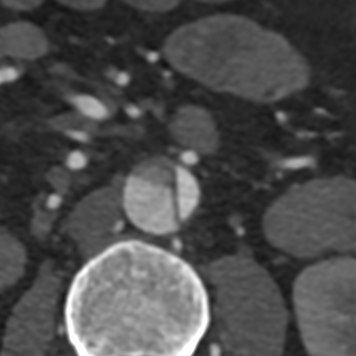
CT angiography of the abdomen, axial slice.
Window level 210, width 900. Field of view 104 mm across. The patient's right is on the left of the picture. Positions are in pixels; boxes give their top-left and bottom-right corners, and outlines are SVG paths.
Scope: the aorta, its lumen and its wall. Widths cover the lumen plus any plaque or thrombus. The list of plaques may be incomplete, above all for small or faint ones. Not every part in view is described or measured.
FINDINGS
Abdominal aorta x1=123 y1=159 x2=198 y2=234: dissection, diameter about 22 mm. True lumen: outline M176 166L186 168L198 185V203L184 219L178 215Z, on the left side, about 400 HU. False lumen: outline M132 176L158 180L170 189L177 229L153 234L130 220L123 206V194L125 182Z, on the right posterior side, near 300 HU. Non-calcified plaque or thrombus: outline M155 159L175 161L177 193L173 194L158 179H149L147 172L136 176L144 163Z, along the anterior wall.
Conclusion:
Dissection of the abdominal aorta.